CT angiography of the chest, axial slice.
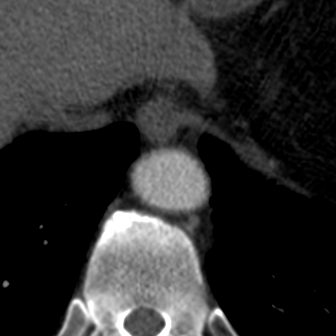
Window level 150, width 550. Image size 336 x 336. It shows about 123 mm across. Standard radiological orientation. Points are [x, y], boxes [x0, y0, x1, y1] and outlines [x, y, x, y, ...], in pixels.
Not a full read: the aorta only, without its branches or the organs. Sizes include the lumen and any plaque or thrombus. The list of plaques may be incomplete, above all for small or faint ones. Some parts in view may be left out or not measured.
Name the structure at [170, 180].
Contrast-filled lumen of the descending aorta.
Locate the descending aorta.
[136, 152, 203, 207].
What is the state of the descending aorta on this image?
Single lumen, without aneurysm or stenosis.
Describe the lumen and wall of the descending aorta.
Contrast-filled lumen: about 210 HU.
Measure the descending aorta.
About 20 mm wide, cut at a slant.